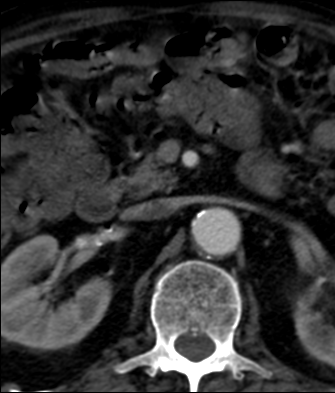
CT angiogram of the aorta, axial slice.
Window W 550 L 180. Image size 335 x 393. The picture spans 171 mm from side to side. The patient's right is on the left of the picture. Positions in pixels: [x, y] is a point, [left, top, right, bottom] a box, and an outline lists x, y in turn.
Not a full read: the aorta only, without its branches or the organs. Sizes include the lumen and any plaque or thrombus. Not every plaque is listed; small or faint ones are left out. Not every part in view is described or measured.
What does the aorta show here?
Aorta [193, 208, 240, 260]: wider than usual, diameter about 26 mm. Non-calcified wall material: outline [225, 253, 228, 253, 229, 256, 220, 260, 214, 260, 212, 257], on the posterior side. Wall calcification: [200, 214], along the right anterior wall.